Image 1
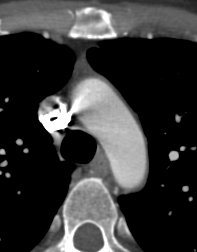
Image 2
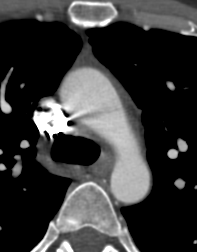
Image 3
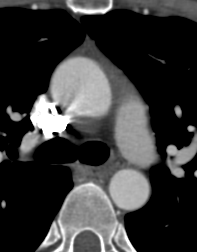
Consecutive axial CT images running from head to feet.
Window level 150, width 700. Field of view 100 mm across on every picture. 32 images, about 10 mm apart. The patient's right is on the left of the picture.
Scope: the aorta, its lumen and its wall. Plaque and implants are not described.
Images 1-3 pass through the ascending aorta, aortic arch and descending aorta.
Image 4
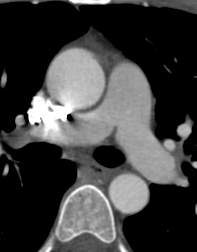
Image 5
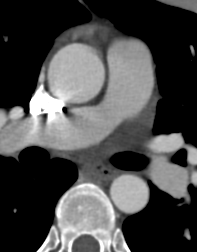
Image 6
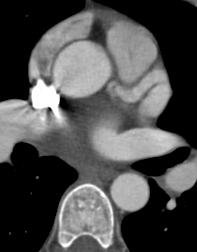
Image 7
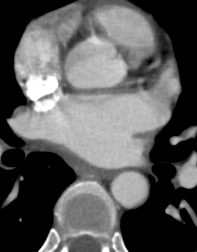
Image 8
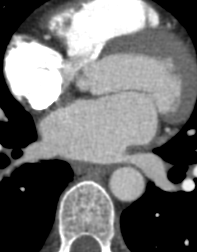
Images 4-8 pass through the ascending aorta and descending aorta.
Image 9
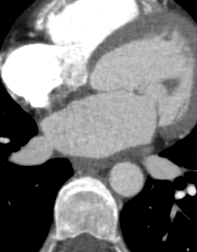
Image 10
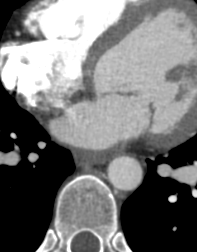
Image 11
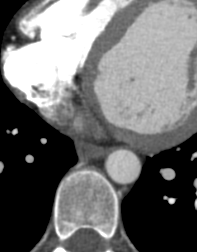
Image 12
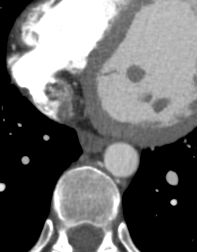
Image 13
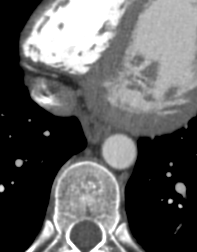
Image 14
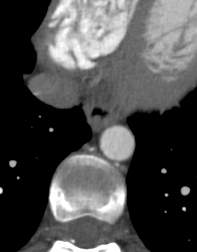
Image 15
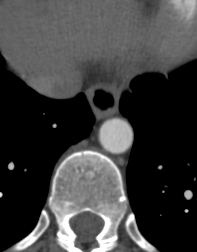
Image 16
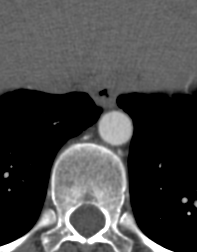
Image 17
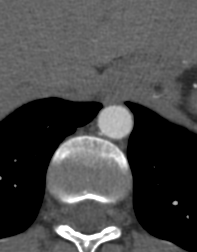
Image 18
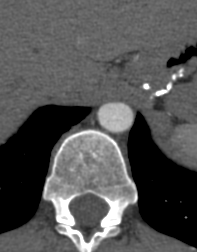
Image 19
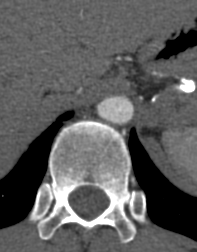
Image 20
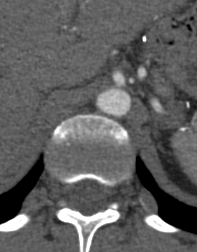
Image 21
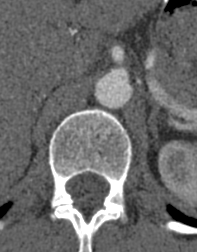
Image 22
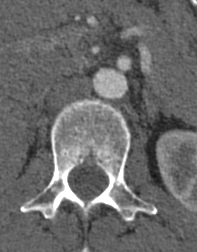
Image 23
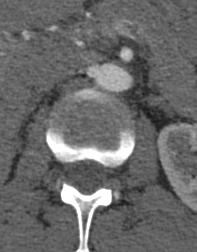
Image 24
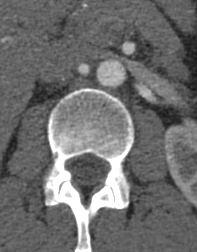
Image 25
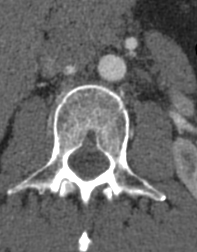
Images 23 to 25: abdominal aorta.
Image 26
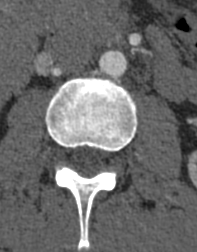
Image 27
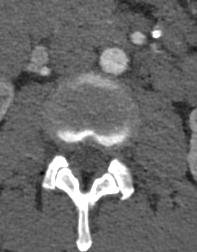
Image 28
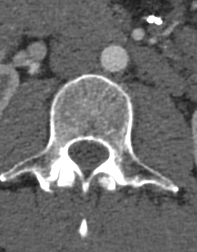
Images 26-28 pass through the abdominal aorta.
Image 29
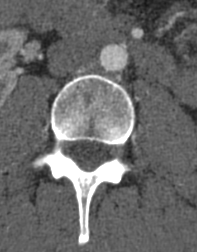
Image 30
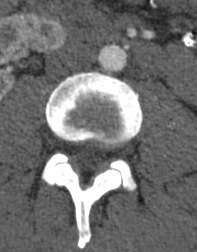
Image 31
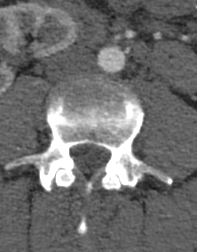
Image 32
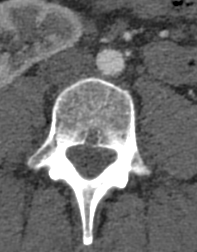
Images 29-32 pass through the abdominal aorta and aortic bifurcation.
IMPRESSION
This is an arterial-phase CT angiogram. The aortic blood measures about 290 HU. Normal aorta of an adult under 30.